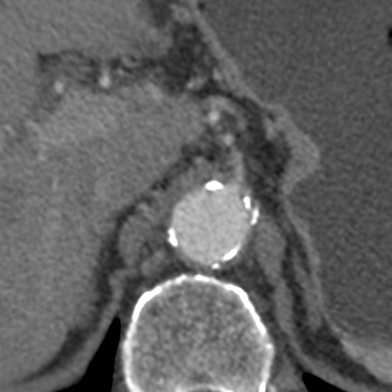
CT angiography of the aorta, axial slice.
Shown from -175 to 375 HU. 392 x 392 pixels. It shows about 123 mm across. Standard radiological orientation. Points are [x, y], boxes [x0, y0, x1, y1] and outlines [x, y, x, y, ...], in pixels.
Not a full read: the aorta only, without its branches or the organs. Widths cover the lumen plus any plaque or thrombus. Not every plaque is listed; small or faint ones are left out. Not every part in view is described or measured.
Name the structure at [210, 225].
Lumen of the aorta.
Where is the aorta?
[165, 181, 258, 272].
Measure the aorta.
30 x 27 mm.
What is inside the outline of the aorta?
Lumen: outline [232, 183, 243, 186, 234, 192, 241, 203, 239, 214, 249, 226, 243, 241, 234, 242, 215, 258, 201, 262, 193, 259, 178, 245, 182, 233, 176, 233, 171, 226, 173, 210, 189, 194, 193, 196, 203, 189, 208, 196], near 200 HU. Non-calcified wall material: [191, 263], on the right posterior side; [250, 234], along the left posterior wall. Calcified plaque: [173, 240], along the right wall; [211, 185], along the anterior wall; [229, 255], along the posterior wall; [246, 200], along the left anterior wall.
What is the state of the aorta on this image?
Wider than usual; no dissection or stenosis.